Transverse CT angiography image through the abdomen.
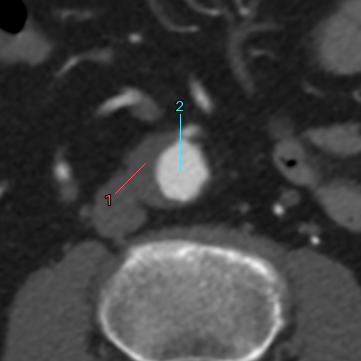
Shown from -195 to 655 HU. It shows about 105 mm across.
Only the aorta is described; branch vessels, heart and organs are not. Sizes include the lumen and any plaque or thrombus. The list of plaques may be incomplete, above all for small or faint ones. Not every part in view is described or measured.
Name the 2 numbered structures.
1. Wall thickening in the abdominal aorta.
2. Lumen of the abdominal aorta.
Non-enhancing wall thickening of the abdominal aorta.